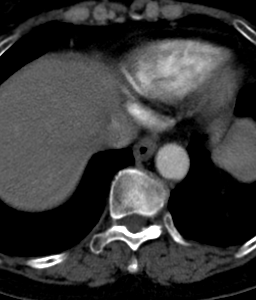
CT angiography of the aorta, axial slice.
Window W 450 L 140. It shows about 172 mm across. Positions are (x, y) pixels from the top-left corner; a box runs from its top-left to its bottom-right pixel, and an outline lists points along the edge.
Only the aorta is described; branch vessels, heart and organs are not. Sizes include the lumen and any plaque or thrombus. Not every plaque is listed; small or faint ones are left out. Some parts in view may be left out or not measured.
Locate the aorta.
(157, 145)-(187, 177).
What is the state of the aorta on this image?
Not aneurysmal, dissected or narrowed.
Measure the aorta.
Diameter about 22 mm.
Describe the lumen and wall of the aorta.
Contrast-filled lumen: about 200 HU.